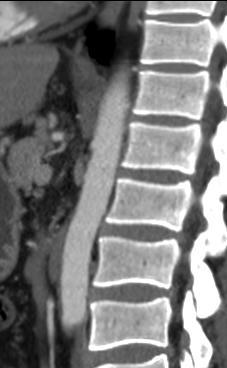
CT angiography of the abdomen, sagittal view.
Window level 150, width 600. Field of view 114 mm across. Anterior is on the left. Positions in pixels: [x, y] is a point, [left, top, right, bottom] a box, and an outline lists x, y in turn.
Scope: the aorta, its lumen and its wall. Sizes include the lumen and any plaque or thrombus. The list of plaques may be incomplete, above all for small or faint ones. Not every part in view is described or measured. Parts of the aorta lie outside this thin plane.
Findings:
Abdominal aorta outline [115, 84, 124, 86, 127, 107, 122, 120, 114, 178, 104, 211, 99, 218, 88, 250, 84, 315, 79, 323, 65, 323, 62, 318, 64, 315, 62, 271, 66, 239, 83, 194, 85, 174, 94, 152, 92, 142, 96, 135, 103, 104, 107, 101, 108, 92, 115, 87]: normal, only partly in this plane.
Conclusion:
Normal aorta here.